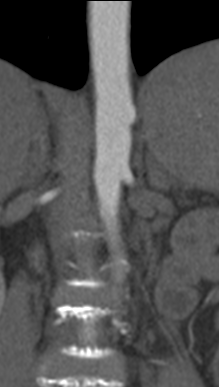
CT angiogram of the abdomen, coronal view.
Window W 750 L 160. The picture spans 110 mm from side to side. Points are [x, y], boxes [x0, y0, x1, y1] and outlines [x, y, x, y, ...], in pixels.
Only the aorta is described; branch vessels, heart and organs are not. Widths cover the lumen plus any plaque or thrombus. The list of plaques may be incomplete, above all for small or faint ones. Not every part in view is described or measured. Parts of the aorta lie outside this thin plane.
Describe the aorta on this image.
Aorta from the diaphragm to the abdominal part [90, 1, 134, 231]: not aneurysmal, dissected or narrowed, up to about 19 mm wide on this picture.